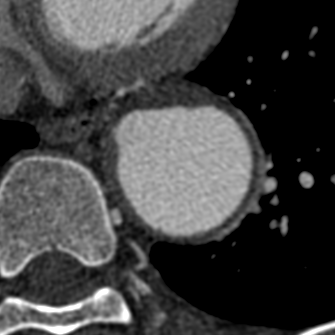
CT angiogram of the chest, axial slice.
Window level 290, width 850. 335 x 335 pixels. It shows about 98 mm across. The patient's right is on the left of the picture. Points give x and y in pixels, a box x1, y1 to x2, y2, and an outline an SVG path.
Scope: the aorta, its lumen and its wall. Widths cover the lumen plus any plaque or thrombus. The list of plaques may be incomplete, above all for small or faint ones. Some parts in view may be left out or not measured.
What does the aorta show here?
Descending aorta x1=109 y1=94 x2=250 y2=235: aneurysm, diameter about 41 mm. Patent lumen: about 410 HU. Non-calcified wall material: outline M113 139L119 145L117 173L124 189L122 195L115 190L109 173V144Z, on the right side; outline M159 94H188L207 104L196 109L174 106L134 111V105Z, on the anterior side.